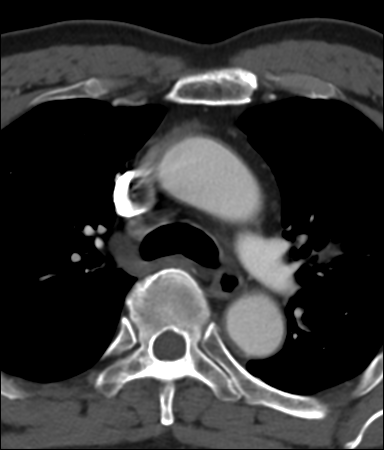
Axial CT angiogram image of the chest.
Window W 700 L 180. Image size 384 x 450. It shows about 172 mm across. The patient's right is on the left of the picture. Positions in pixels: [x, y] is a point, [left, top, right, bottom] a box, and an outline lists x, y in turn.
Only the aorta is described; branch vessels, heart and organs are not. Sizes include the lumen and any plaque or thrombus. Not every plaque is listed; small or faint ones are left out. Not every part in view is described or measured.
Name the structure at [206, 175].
Lumen of the ascending aorta.
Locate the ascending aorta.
[156, 137, 260, 221].
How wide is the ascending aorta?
Short axis about 31 mm (oblique cut).
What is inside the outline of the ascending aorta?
Lumen: about 280 HU.
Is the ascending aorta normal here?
Single lumen, without aneurysm or stenosis.
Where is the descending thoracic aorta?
[222, 294, 282, 357].
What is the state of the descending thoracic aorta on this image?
No aneurysm, dissection or stenosis.
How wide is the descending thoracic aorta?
Diameter about 28 mm.
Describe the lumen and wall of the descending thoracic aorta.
Lumen: about 270 HU. Non-calcified plaque or thrombus: outline [222, 330, 227, 332, 242, 354, 236, 353, 225, 342], on the right posterior side.